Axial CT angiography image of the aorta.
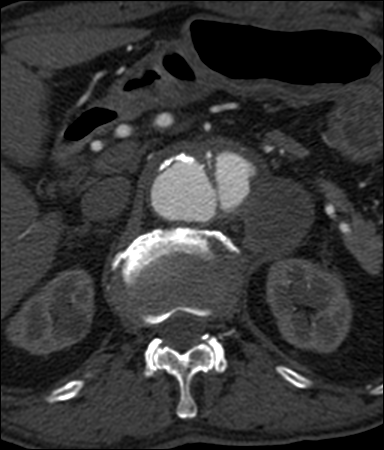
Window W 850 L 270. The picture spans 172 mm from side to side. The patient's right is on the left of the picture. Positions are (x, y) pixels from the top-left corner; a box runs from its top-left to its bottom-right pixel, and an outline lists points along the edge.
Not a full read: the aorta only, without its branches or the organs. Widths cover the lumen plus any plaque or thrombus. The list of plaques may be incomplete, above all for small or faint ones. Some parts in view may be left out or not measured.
Findings:
Aorta (147, 143)-(308, 245): aneurysm, cut lengthwise, about 34 mm wide. Lumen: outline (196, 161) (200, 162) (198, 168) (215, 191) (213, 214) (204, 221) (169, 219) (161, 215) (152, 205) (155, 180) (174, 162) (192, 165); outline (222, 153) (233, 153) (242, 158) (250, 168) (246, 178) (248, 192) (238, 204) (226, 208) (222, 207) (218, 193) (219, 183) (216, 180) (216, 172) (222, 171) (216, 169) (217, 157). Non-calcified wall material: outline (153, 167) (156, 167) (158, 176) (153, 181) (152, 188) (147, 190) (147, 179); (175, 152); outline (198, 143) (238, 146) (254, 158) (262, 182) (285, 180) (296, 186) (308, 204) (303, 232) (284, 245) (266, 245) (252, 237) (243, 224) (247, 219) (237, 209) (249, 192) (251, 164) (233, 152) (214, 157) (209, 149) (201, 162) (183, 150). Calcified plaque: (182, 157).
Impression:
Aneurysm of the aorta. Calcified plaque and non-calcified plaque or thrombus.